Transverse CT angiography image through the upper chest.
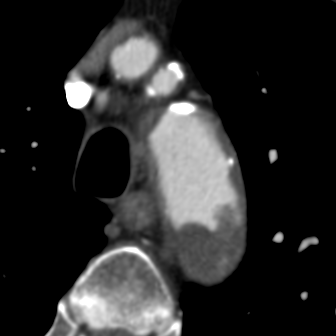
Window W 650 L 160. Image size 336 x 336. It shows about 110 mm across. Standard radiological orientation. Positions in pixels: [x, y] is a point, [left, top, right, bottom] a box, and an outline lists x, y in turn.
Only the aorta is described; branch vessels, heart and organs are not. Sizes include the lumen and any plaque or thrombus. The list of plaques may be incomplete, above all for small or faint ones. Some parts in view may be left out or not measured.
FINDINGS
Aortic arch outline [168, 86, 179, 86, 193, 102, 214, 115, 238, 163, 242, 180, 240, 248, 218, 272, 198, 272, 178, 254, 168, 236, 164, 211, 151, 180, 151, 155, 143, 143, 141, 125, 159, 107, 162, 92]: single lumen, without aneurysm or stenosis, seen along its length, about 28 mm in width. Contrast-filled lumen: outline [170, 112, 199, 112, 199, 125, 212, 129, 226, 153, 226, 166, 220, 172, 225, 179, 230, 179, 238, 196, 238, 223, 233, 221, 232, 209, 220, 216, 215, 230, 198, 223, 185, 223, 175, 228, 166, 215, 158, 187, 159, 171, 151, 155, 148, 136, 162, 115], near 320 HU. Non-calcified plaque or thrombus: [148, 126]; [201, 248]; [224, 141]. Wall calcification: [182, 107].
IMPRESSION
No aneurysm, dissection or stenosis here. Atherosclerosis, with calcified and non-calcified wall material.